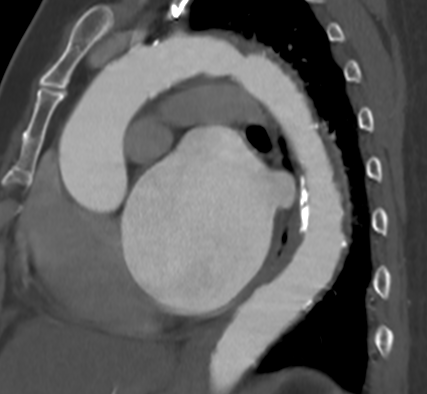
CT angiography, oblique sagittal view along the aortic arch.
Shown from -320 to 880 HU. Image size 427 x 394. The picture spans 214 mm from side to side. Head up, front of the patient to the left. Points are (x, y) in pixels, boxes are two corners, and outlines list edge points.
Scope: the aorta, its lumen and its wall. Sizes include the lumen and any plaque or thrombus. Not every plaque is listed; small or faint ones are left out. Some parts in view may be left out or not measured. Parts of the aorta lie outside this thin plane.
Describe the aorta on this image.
Aorta from the ascending part to the descending thoracic part (59, 32)-(347, 391): single lumen, without aneurysm or stenosis, up to about 32 mm wide on this picture. Non-calcified wall material: (332, 161); (343, 225). Wall calcification: (156, 43); (304, 214); (308, 302); (343, 243).